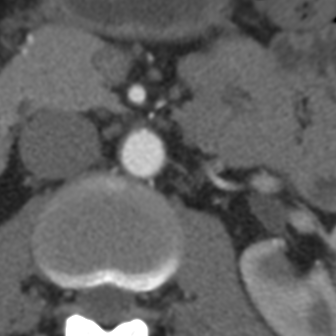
Transverse CT angiogram image through the abdomen.
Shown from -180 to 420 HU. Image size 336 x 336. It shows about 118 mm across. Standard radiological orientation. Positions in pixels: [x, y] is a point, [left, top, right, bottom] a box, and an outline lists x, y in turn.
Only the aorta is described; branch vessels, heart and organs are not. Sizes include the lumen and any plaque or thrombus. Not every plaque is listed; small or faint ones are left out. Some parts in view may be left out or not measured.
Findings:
Abdominal aorta [116, 127, 168, 180]: single lumen, without aneurysm or stenosis, about 19 mm across. Patent lumen: outline [137, 131, 152, 133, 162, 147, 160, 167, 147, 176, 133, 174, 121, 160, 125, 141]. Non-calcified wall material: [164, 141], on the left anterior side, about -10 HU.
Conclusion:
No aneurysm, dissection or stenosis here. Atherosclerosis, with non-calcified plaque or thrombus.